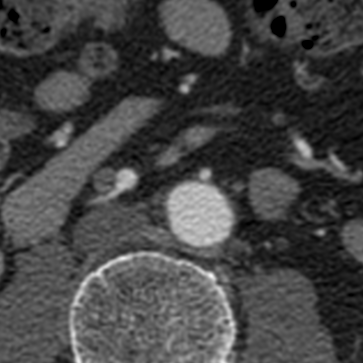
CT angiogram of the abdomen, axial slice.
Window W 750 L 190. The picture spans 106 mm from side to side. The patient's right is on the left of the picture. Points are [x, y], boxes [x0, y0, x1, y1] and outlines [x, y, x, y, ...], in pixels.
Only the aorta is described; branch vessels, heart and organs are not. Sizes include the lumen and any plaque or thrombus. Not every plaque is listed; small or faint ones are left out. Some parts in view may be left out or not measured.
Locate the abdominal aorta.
Outline [184, 183, 205, 183, 224, 198, 231, 212, 231, 225, 221, 240, 190, 244, 172, 230, 167, 200].
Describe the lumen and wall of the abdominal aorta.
Patent lumen: near 350 HU.
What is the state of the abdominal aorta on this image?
Single lumen, without aneurysm or stenosis.
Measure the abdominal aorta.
Measuring 20 by 17 mm.